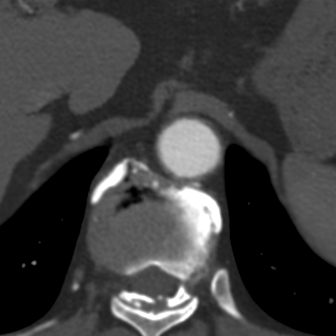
Transverse CT angiography image through the aorta.
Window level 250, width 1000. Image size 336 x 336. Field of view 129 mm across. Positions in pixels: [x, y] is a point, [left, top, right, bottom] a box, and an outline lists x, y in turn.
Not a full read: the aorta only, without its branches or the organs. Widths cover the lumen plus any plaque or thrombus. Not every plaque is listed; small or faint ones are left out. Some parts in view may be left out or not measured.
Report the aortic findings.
Aorta: outline [177, 119, 202, 120, 220, 142, 220, 161, 198, 179, 176, 177, 163, 166, 158, 156, 158, 136]
- finding: not aneurysmal, dissected or narrowed
- size: 25 x 23 mm